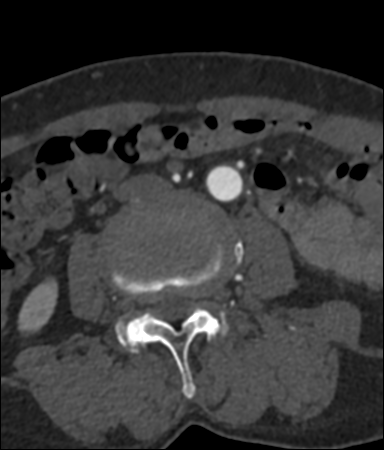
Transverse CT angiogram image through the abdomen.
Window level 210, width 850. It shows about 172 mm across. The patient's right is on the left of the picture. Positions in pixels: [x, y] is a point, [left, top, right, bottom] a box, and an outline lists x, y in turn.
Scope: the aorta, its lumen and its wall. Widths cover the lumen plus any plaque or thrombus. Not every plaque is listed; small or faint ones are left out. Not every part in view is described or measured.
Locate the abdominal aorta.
[207, 167, 242, 200].
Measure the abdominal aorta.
16 x 15 mm.
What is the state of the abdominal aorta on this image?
Not aneurysmal, dissected or narrowed.
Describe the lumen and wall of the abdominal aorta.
Patent lumen: near 440 HU.